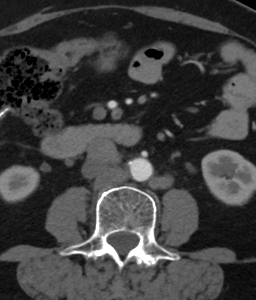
Axial CT angiogram image of the abdomen.
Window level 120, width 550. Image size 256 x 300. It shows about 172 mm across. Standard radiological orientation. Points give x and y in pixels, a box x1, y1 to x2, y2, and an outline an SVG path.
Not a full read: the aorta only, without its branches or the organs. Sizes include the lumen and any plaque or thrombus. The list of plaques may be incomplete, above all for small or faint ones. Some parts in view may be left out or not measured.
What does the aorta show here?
Abdominal aorta: x1=127 y1=158 x2=151 y2=180
- finding: single lumen, without aneurysm or stenosis
- size: 17 x 15 mm
- contrast-filled lumen: near 260 HU